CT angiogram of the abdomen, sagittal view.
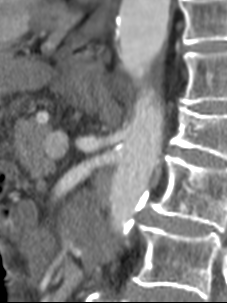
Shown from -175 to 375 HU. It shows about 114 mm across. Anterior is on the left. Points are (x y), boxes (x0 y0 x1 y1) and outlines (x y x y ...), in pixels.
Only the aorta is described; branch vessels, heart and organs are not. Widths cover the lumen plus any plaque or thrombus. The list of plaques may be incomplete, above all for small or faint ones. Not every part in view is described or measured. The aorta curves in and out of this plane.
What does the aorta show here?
Aorta from the descending thoracic part to the abdominal part: outline (124 0 171 0 172 5 166 51 159 63 164 100 159 162 148 191 149 204 135 213 128 234 114 229 108 212 113 153 127 113 121 86 127 81 120 79 116 69 119 61 112 37 116 5)
- finding: mild dilatation in the abdominal part
- size: greatest width here about 26 mm
- contrast-filled lumen: outline (149 90 162 116 160 152 151 161 155 167 147 186 132 206 135 212 116 229 109 198 112 178 121 165 113 161 113 153 128 144 120 139 121 131 134 118 135 105 143 92); outline (124 0 169 0 166 36 141 77 134 77 128 69 125 69 121 59 119 35 125 24 125 18 120 14 120 8)
- non-calcified wall material: outline (160 48 165 50 159 63 159 89 164 102 153 101 153 90 143 89 134 105 134 116 127 122 123 118 127 111 122 88 127 81 120 79 116 65 121 60 125 70 134 78 141 78); (153 176)
- wall calcification: (118 20); (118 147); (129 225); (144 198)